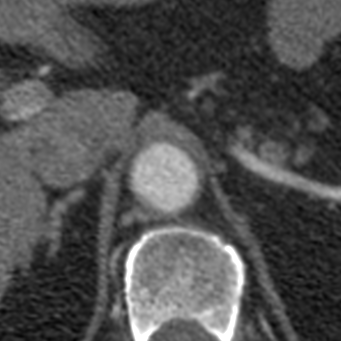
Transverse CT angiography image through the aorta.
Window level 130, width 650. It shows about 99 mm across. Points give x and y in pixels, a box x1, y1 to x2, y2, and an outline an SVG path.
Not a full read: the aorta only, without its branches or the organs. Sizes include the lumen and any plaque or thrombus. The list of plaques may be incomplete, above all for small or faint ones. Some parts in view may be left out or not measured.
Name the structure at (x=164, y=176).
Patent lumen of the aorta.
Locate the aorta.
x1=133 y1=142 x2=197 y2=210.
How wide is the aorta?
About 19 mm across.
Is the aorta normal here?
No aneurysm, dissection or stenosis.
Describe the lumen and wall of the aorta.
Patent lumen: about 250 HU.